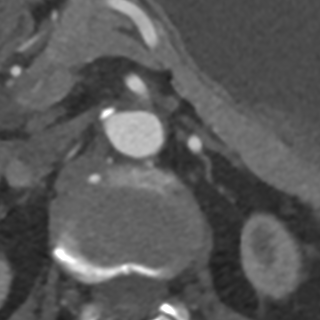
CT angiogram of the abdomen, axial slice.
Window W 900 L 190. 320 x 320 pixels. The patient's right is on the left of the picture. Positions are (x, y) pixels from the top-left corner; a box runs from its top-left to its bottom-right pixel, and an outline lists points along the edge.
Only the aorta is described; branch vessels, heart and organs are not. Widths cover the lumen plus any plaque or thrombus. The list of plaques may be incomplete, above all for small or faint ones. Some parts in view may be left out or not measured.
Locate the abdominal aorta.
(96, 109)-(162, 156).
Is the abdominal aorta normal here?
No aneurysm, dissection or stenosis.
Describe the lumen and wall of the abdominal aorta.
Lumen: near 390 HU. Wall calcification: (106, 113), along the right anterior wall.